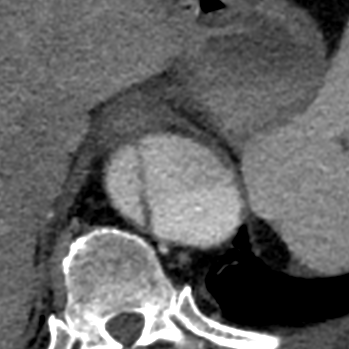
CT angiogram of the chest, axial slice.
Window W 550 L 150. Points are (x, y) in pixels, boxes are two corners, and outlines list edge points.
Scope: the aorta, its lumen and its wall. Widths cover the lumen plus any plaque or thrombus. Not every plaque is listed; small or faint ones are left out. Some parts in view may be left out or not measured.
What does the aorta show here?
Descending aorta (104, 132)-(243, 248): dissected, with a true and a false lumen. True lumen: outline (145, 135) (149, 136) (149, 192) (146, 198) (140, 199) (145, 224) (139, 225) (113, 205) (104, 178) (107, 175) (105, 168) (111, 165) (116, 150) (121, 145) (134, 145) (137, 150) (138, 140), on the right side. False lumen: outline (159, 133) (190, 138) (192, 143) (211, 150) (218, 162) (230, 171) (241, 198) (239, 215) (242, 219) (234, 232) (218, 245) (213, 243) (204, 248) (160, 241) (150, 231) (148, 143) (151, 134), on the left side, about 230 HU.